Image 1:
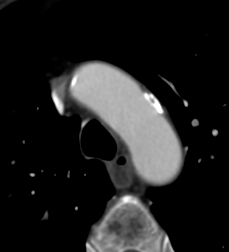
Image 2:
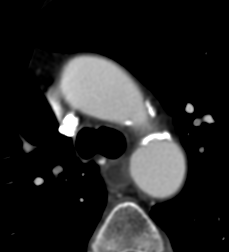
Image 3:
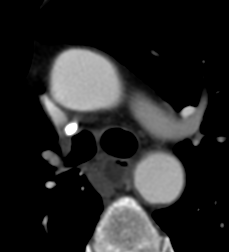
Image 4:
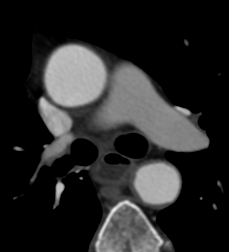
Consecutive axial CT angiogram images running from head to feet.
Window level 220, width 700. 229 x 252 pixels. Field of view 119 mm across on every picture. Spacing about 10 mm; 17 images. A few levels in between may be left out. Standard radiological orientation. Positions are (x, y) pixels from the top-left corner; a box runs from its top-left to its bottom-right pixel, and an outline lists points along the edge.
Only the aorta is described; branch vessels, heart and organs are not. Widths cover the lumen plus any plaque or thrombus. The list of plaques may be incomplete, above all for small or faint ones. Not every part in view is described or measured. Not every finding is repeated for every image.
Image 3. Ascending aorta outline (72, 49) (88, 50) (103, 56) (115, 68) (120, 82) (120, 98) (113, 106) (100, 107) (95, 110) (75, 110) (53, 98) (51, 72) (55, 60) (64, 51): not aneurysmal, dissected or narrowed, short axis about 32 mm (oblique cut). Descending aorta outline (152, 153) (165, 153) (174, 157) (182, 169) (182, 188) (170, 202) (161, 206) (147, 204) (135, 191) (134, 172) (136, 166): not aneurysmal, dissected or narrowed, measuring 28 by 26 mm.
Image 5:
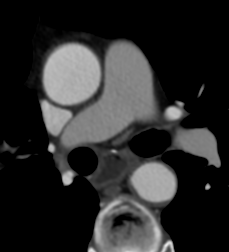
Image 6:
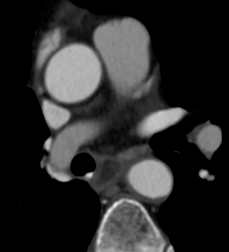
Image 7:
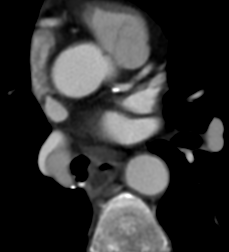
Image 6. Ascending aorta outline (71, 45) (85, 46) (94, 54) (99, 63) (99, 79) (95, 88) (84, 98) (77, 101) (61, 101) (55, 98) (47, 88) (46, 71) (53, 56): not aneurysmal, dissected or narrowed, about 29 mm across. Descending aorta outline (145, 160) (162, 163) (170, 174) (170, 191) (163, 200) (147, 200) (131, 189) (129, 171) (132, 166): single lumen, without aneurysm or stenosis, diameter about 22 mm.
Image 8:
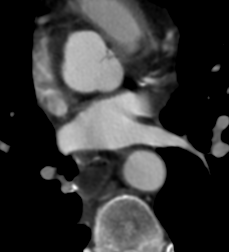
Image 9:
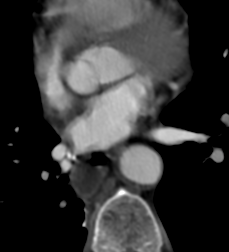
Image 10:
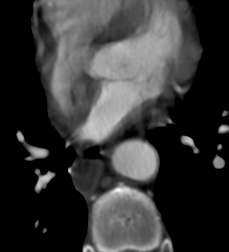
Image 8. Proximal ascending aorta (71, 75): no dissection or stenosis seen. Descending aorta outline (137, 150) (153, 153) (162, 163) (164, 177) (161, 184) (155, 189) (134, 187) (125, 178) (127, 159): no aneurysm, dissection or stenosis, diameter about 21 mm.
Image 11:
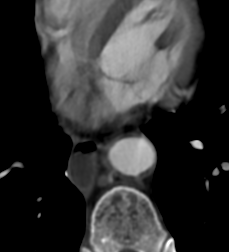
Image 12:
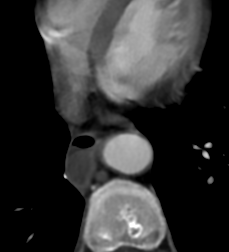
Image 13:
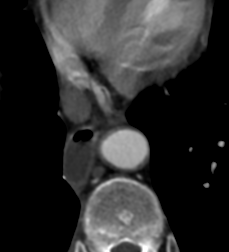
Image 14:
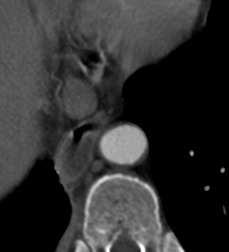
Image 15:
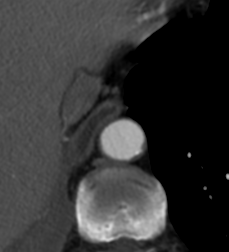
Image 14. Aorta outline (118, 126) (136, 127) (146, 139) (143, 152) (130, 164) (120, 164) (107, 159) (100, 148) (102, 137): not aneurysmal, dissected or narrowed, 24 x 20 mm.
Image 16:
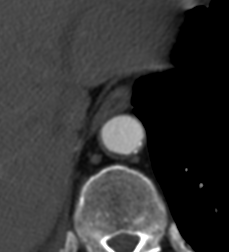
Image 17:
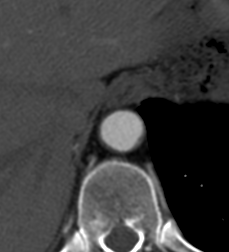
Image 17. Aorta outline (114, 112) (134, 113) (142, 122) (142, 132) (137, 141) (128, 149) (113, 148) (102, 137) (102, 123): single lumen, without aneurysm or stenosis, measuring 22 by 20 mm.
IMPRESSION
No aneurysm, dissection or stenosis on these images. Atherosclerosis, with calcified and non-calcified wall material.